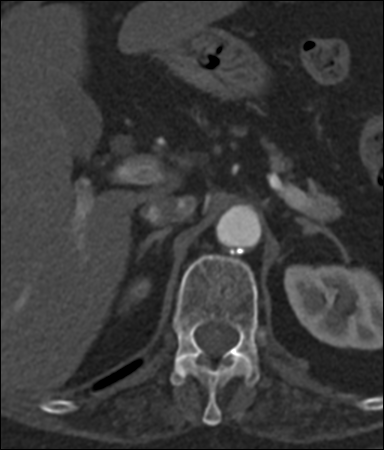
Transverse CT angiogram image through the aorta.
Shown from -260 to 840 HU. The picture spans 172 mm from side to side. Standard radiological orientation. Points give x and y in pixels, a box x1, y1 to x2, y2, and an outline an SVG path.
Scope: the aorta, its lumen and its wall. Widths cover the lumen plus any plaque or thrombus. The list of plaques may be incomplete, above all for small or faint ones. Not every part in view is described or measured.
FINDINGS
Aorta x1=218 y1=206 x2=260 y2=252: not aneurysmal, dissected or narrowed, diameter about 20 mm. Patent lumen: near 410 HU. Wall calcification: (x=232, y=251), on the posterior side; (x=240, y=251), along the posterior wall.
Conclusion:
No aneurysm, dissection or stenosis here. Atherosclerosis, with aortic wall calcification.